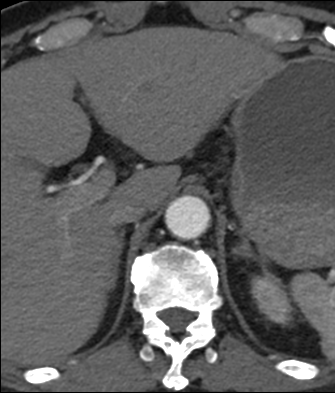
Axial CT angiogram image of the aorta.
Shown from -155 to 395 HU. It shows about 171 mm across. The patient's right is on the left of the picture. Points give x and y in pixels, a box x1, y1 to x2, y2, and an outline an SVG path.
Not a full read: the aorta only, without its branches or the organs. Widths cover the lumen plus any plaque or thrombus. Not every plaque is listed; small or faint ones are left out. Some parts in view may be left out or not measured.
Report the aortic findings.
Aorta x1=166 y1=197 x2=207 y2=237: not aneurysmal, dissected or narrowed, measuring 22 by 21 mm. Lumen: near 260 HU.